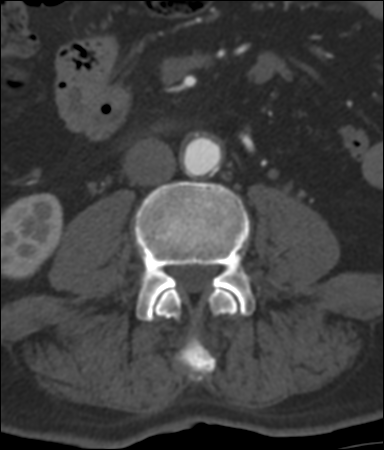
Transverse CT angiography image through the abdomen.
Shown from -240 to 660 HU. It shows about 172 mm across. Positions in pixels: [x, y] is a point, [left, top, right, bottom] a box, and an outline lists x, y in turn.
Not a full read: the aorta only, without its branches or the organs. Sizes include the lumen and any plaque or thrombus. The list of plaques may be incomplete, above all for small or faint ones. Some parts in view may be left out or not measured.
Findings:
Abdominal aorta [182, 132, 224, 176]: no aneurysm, dissection or stenosis, measuring 21 by 19 mm. Contrast-filled lumen: outline [198, 140, 206, 140, 213, 144, 218, 149, 218, 158, 207, 170, 194, 173, 188, 169, 186, 153, 188, 147], near 410 HU. Non-calcified plaque or thrombus: outline [191, 135, 194, 135, 196, 140, 186, 148, 185, 153, 182, 153, 183, 144], on the right anterior side; outline [201, 132, 215, 135, 222, 142, 222, 160, 219, 160, 219, 149, 209, 140, 201, 138], along the left anterior wall.
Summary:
No aneurysm, dissection or stenosis here. Atherosclerosis, with non-calcified plaque or thrombus.